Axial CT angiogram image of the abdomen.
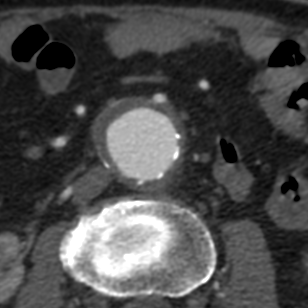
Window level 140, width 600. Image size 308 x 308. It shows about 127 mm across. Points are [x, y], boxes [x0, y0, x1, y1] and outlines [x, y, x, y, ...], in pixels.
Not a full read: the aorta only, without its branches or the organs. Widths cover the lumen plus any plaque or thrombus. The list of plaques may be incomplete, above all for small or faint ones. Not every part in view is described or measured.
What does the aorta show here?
Abdominal aorta outline [128, 96, 148, 96, 163, 103, 173, 111, 183, 128, 183, 156, 174, 177, 163, 185, 140, 188, 120, 180, 107, 170, 97, 153, 96, 129, 102, 114, 113, 103]: aneurysm, diameter about 38 mm. Lumen: outline [140, 107, 168, 117, 177, 133, 176, 144, 179, 147, 179, 152, 173, 155, 175, 159, 160, 178, 142, 183, 138, 183, 137, 178, 127, 177, 122, 173, 107, 145, 109, 125, 123, 114], near 260 HU. Non-calcified plaque or thrombus: [121, 107], along the right anterior wall; [167, 178], on the left posterior side. Calcified plaque: [175, 155], on the left posterior side; [177, 136], on the left side.